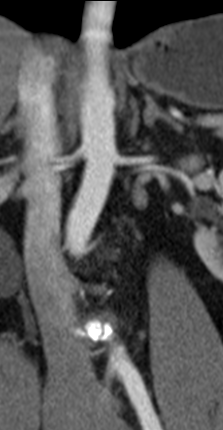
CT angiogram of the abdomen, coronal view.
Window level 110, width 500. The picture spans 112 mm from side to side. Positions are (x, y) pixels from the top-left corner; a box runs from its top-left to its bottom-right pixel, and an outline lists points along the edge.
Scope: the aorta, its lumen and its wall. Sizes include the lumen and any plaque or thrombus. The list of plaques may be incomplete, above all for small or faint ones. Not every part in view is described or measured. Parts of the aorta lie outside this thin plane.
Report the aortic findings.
Aorta from the descending thoracic part to the abdominal part: outline (93, 1) (112, 1) (103, 61) (115, 111) (112, 113) (112, 136) (117, 157) (112, 165) (107, 193) (85, 243) (86, 249) (81, 254) (73, 254) (67, 232) (69, 215) (86, 174) (81, 102) (90, 58) (83, 36)
- finding: not aneurysmal, dissected or narrowed
- size: only partly in this plane
Abdominal aorta: outline (115, 345) (121, 345) (126, 358) (137, 372) (133, 379) (124, 384) (119, 376) (109, 371) (110, 356)
- finding: no aneurysm, dissection or stenosis
- size: cut off-center by this plane